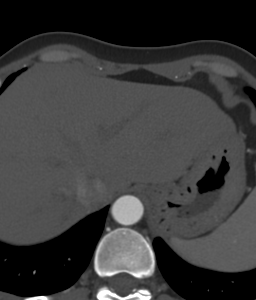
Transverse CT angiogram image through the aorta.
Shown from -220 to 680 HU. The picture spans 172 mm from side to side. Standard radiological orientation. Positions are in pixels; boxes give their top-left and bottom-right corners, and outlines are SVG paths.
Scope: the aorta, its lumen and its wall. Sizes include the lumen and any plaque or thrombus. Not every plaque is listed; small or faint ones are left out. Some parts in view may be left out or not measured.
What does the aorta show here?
Aorta outline M124 195L136 197L143 207L140 218L131 224H122L118 222L112 214L113 204Z: single lumen, without aneurysm or stenosis, diameter about 21 mm.